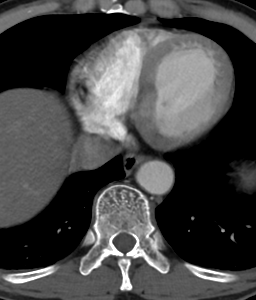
CT angiogram of the aorta, axial slice.
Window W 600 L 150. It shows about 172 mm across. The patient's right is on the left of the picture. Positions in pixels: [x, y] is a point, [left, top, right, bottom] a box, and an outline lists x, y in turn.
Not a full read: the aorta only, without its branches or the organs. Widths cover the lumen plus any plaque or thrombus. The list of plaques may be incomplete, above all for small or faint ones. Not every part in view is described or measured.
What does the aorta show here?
[{"segment": "aorta", "location": "[137, 161, 172, 193]", "finding": "single lumen, without aneurysm or stenosis", "size": "measuring 24 by 22 mm"}]